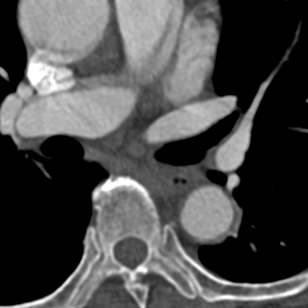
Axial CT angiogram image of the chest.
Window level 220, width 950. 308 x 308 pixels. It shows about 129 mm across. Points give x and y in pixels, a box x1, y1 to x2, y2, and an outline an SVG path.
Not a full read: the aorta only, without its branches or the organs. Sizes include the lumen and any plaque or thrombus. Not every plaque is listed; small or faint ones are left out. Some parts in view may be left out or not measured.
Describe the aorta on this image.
[{"segment": "descending thoracic aorta", "location": "x1=181 y1=186 x2=233 y2=239", "finding": "not aneurysmal, dissected or narrowed", "size": "measuring 23 by 21 mm", "contrast-filled lumen": "about 340 HU"}]